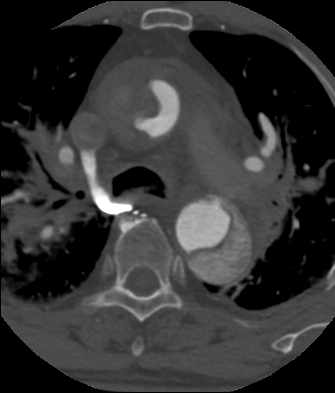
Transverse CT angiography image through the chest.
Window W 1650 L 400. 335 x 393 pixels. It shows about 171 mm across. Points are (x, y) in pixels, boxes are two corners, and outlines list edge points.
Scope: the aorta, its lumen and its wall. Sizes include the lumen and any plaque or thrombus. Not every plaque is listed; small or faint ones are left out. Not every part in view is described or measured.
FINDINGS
Ascending aorta (96, 56)-(185, 146): dissection, with two lumens, diameter about 46 mm. True lumen: outline (152, 80) (163, 80) (169, 84) (176, 91) (180, 104) (177, 120) (171, 130) (156, 138) (150, 137) (134, 124) (136, 117) (152, 118) (159, 112) (159, 102) (149, 86), on the left posterior side. False lumen: (123, 94), around most of the circumference, about 80 HU.
Descending thoracic aorta (176, 195)-(249, 282): dissection, with two lumens, about 38 mm wide, cut at a slant. True lumen: outline (210, 195) (216, 195) (226, 201) (223, 209) (230, 216) (227, 221) (227, 233) (213, 247) (198, 248) (187, 253) (177, 240) (176, 220) (183, 207) (199, 199) (207, 200), on the right anterior side, near 660 HU. False lumen: (222, 261), on the left posterior side, about 320 HU.
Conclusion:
Dissection of the ascending aorta and descending thoracic aorta. Stanford type A dissection, since it involves the ascending aorta.